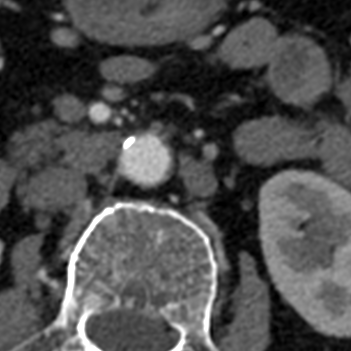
CT angiography of the abdomen, axial slice.
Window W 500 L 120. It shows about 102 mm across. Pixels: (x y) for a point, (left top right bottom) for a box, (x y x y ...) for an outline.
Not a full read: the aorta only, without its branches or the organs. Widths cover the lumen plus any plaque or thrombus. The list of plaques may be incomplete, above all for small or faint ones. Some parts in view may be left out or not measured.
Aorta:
Abdominal aorta (121 130 173 184): not aneurysmal, dissected or narrowed, 16 x 15 mm. Calcified plaque: (128 142), along the right anterior wall.
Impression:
No aneurysm, dissection or stenosis here. Atherosclerosis, with calcified plaque.